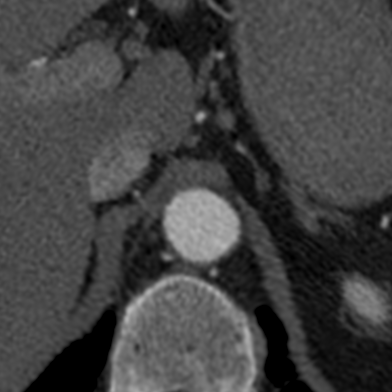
Transverse CT angiography image through the aorta.
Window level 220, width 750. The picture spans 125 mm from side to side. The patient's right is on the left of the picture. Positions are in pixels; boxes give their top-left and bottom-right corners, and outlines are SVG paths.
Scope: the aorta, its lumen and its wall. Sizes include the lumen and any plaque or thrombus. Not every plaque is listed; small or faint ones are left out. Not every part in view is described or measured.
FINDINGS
Aorta x1=166 y1=190 x2=238 y2=260: no aneurysm, dissection or stenosis, 24 x 21 mm.
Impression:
No aneurysm, dissection or stenosis here.